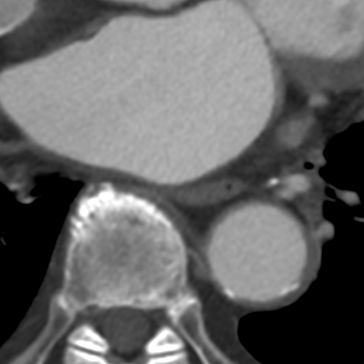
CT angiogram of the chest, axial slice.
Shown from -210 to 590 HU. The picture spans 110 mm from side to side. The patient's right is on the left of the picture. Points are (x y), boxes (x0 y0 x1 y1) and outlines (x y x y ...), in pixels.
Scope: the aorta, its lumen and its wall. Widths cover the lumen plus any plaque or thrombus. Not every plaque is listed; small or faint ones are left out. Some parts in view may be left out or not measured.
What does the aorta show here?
Descending aorta: outline (247 207 277 209 300 234 305 256 298 277 284 297 233 297 215 275 210 261 213 236 229 216)
- finding: no aneurysm, dissection or stenosis
- size: diameter about 28 mm